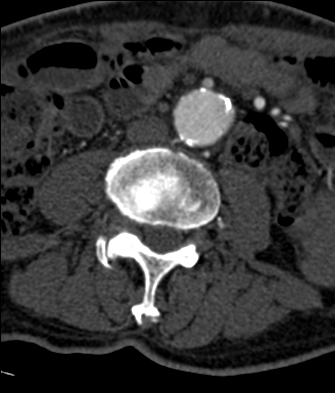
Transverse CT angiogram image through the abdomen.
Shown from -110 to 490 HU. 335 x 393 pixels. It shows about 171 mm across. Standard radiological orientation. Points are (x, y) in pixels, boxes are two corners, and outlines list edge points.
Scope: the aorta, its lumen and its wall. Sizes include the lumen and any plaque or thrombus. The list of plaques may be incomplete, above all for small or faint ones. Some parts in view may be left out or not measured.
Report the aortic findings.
Abdominal aorta: outline (199, 88) (207, 88) (211, 92) (223, 93) (227, 96) (231, 100) (232, 117) (222, 136) (214, 142) (186, 144) (178, 138) (174, 110) (183, 96)
- finding: aneurysmal
- size: 32 x 28 mm
- patent lumen: near 270 HU
- calcified plaque: (189, 141), on the right posterior side; (203, 90), on the anterior side; (227, 102), on the left anterior side